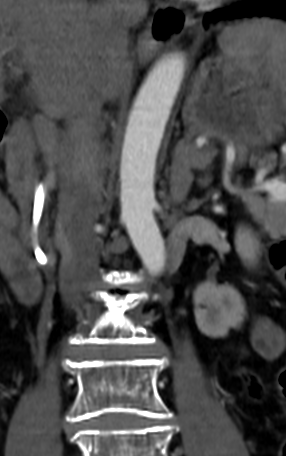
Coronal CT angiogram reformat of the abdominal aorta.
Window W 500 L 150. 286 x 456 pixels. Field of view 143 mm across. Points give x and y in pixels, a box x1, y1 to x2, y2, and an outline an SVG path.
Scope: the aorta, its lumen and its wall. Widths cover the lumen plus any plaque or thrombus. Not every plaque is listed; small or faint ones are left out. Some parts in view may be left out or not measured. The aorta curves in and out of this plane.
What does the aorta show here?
Aorta from the diaphragm to the abdominal part outline M167 56H182L184 65L182 78L169 109L155 157L153 196L158 208L153 211V218L159 235L163 239L164 260L160 272H150L120 217L121 152L128 117L136 97L150 71Z: no aneurysm, dissection or stenosis, up to about 18 mm wide on this picture.